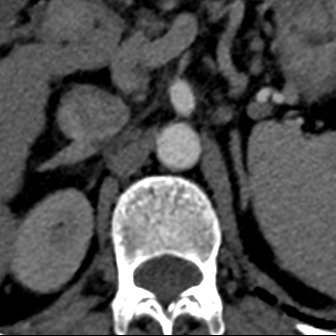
CT angiogram of the aorta, axial slice.
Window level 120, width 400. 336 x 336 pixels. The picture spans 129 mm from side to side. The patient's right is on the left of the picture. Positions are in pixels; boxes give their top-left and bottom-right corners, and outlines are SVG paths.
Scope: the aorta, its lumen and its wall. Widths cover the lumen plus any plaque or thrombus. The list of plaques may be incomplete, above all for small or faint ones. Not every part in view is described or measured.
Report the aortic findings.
[{"segment": "aorta", "location": "outline M171 126H186L196 137L197 157L189 165L167 164L158 153V139Z", "finding": "not aneurysmal, dissected or narrowed", "size": "measuring 16 by 15 mm", "contrast-filled lumen": "near 190 HU"}]